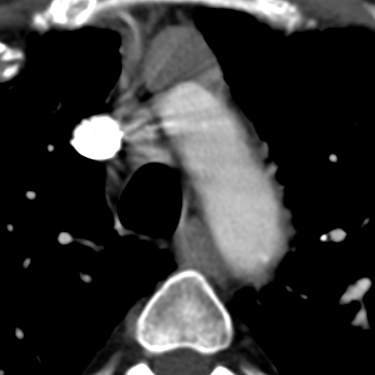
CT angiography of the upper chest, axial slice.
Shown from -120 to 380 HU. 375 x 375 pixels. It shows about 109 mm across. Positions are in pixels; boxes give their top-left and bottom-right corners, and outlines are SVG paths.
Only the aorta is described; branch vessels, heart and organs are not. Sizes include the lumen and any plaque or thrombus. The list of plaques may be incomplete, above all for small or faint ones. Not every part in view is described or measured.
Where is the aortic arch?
Outline M182 83H197L226 110L249 151V160L265 176L272 192L279 238L272 254L252 269H237L220 250L211 230L199 176L188 165L183 141L162 125L160 102Z.
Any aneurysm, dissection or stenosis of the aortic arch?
Single lumen, without aneurysm or stenosis.
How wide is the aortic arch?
Cut lengthwise, about 19 mm wide.
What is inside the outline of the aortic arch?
Lumen: near 240 HU.